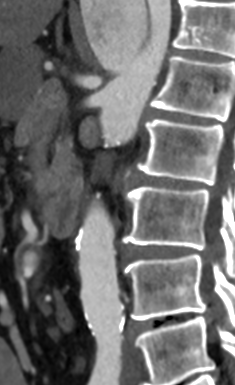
CT angiogram of the abdomen, sagittal view.
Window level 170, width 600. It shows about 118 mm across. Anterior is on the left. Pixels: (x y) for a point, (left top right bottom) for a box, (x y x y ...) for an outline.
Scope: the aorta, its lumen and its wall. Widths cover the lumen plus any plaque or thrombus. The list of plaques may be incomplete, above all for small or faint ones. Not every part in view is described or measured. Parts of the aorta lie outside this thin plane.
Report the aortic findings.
Aorta from the descending thoracic part to the diaphragm (80 0 171 75): aneurysm with dissection, only partly in this plane. True lumen: outline (149 0 170 0 170 27 167 39 150 38 152 18 149 13). False lumen: outline (80 0 144 0 149 18 146 38 167 41 166 52 160 67 108 67 105 69 90 46), about 250 HU.
Abdominal aorta (98 72 158 146): not aneurysmal, dissected or narrowed, only partly in this plane.
Abdominal aorta (74 203 124 332): not aneurysmal, dissected or narrowed, greatest width here about 19 mm. Wall calcification: (78 239); (90 325); (121 307); (121 325).